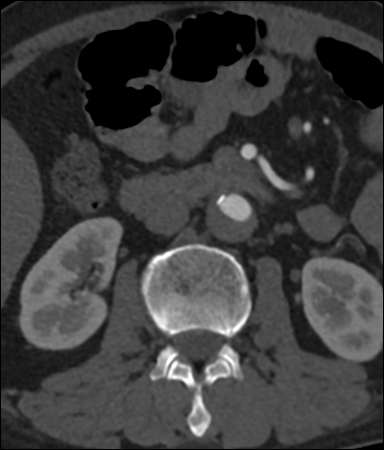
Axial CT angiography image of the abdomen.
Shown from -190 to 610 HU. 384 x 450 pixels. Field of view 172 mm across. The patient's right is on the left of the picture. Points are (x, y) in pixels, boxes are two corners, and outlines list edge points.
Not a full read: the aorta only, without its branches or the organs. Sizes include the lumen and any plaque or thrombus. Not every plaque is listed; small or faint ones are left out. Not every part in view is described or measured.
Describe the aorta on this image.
Abdominal aorta (209, 194)-(254, 240): dissected, with a true and a false lumen, diameter about 21 mm. True lumen: outline (230, 195) (241, 197) (249, 205) (249, 214) (246, 218) (235, 219) (221, 209) (219, 204), on the anterior side. False lumen: (225, 227), on the posterior side, near 50 HU. Calcified plaque: (221, 199), along the right anterior wall.